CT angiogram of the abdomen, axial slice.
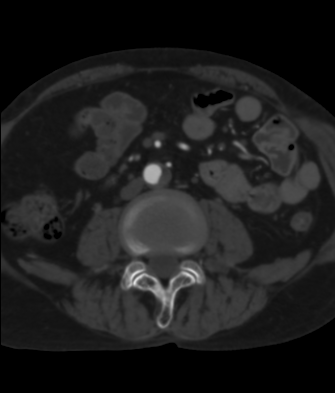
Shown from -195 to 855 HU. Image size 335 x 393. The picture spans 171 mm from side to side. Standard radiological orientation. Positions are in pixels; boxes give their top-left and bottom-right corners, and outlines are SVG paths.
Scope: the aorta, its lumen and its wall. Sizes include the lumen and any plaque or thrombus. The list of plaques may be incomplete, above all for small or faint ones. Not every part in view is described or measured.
Aorta:
Abdominal aorta outline M149 164L164 165L171 173V178L162 186H149L144 180V169Z: wall thickened by plaque or thrombus, with at most mild narrowing of the lumen, measuring 15 by 12 mm. Patent lumen: outline M149 164H156L160 168V176L153 184L144 180V169Z, along the right wall, 55% of the cross-section. Non-calcified wall material: outline M160 164L169 170L171 178L164 185L156 186L155 183L161 176Z, along the left wall, near 50 HU.
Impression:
Wall thickening (plaque or thrombus) of the abdominal aorta.